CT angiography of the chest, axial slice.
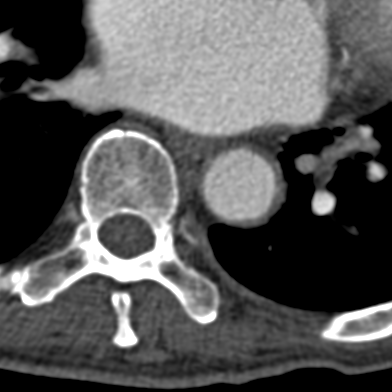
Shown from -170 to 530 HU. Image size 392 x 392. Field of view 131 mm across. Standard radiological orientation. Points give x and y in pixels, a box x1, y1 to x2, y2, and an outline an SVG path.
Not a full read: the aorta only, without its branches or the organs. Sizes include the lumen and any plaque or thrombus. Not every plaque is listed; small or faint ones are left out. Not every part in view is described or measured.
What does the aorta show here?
Descending aorta: x1=204 y1=149 x2=275 y2=219
- finding: no aneurysm, dissection or stenosis
- size: measuring 24 by 24 mm